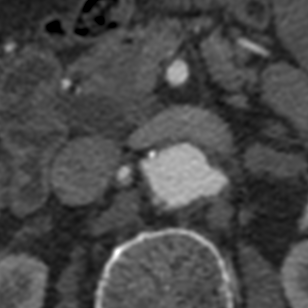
Transverse CT angiography image through the abdomen.
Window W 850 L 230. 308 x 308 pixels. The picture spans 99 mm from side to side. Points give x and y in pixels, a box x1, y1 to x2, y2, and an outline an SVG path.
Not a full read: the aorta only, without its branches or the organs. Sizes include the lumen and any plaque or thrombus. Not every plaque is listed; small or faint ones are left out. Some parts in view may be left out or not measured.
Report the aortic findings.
Abdominal aorta: x1=146 y1=146 x2=212 y2=210
- finding: not aneurysmal, dissected or narrowed
- size: measuring 21 by 20 mm
- calcified plaque: (x=152, y=154), along the right anterior wall